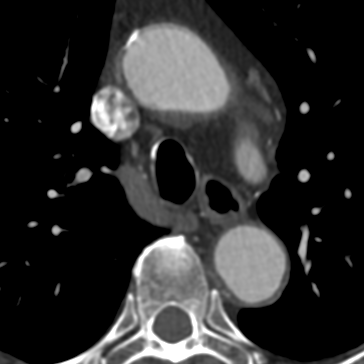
Axial CT angiography image of the chest.
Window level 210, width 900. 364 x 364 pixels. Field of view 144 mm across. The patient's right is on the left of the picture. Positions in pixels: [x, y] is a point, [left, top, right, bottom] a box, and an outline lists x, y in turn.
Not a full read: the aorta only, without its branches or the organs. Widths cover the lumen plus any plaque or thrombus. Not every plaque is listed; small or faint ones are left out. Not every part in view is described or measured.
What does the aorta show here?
Ascending aorta [114, 23, 237, 120]: borderline in width, below aneurysm size; no dissection or stenosis, about 35 mm wide, cut at a slant. Non-calcified plaque or thrombus: outline [121, 48, 125, 50, 122, 71, 127, 81, 126, 88, 114, 74, 114, 59], on the right side; outline [218, 109, 222, 112, 206, 120, 196, 120, 188, 115, 211, 113], on the left posterior side; outline [224, 65, 235, 75, 237, 86, 236, 102, 227, 108, 223, 106, 230, 95, 231, 86], on the left side. Calcified plaque: [133, 37], along the right anterior wall.
Descending aorta [211, 226, 286, 305]: mildly dilated, 32 x 30 mm. Non-calcified plaque or thrombus: outline [212, 264, 227, 288, 238, 299, 246, 302, 245, 305, 233, 303, 219, 292, 211, 278], on the right posterior side, near 60 HU.